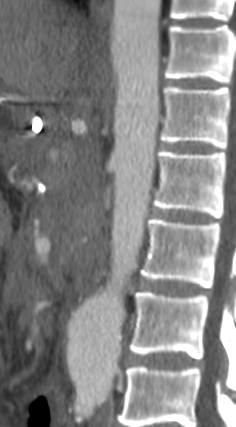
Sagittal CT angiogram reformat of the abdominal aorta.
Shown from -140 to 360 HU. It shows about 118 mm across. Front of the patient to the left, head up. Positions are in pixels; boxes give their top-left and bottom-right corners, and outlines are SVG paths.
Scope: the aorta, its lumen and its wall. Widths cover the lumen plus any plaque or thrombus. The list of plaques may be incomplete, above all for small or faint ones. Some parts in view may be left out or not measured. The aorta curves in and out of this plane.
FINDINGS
Aorta from the descending thoracic part to the abdominal part x1=106 y1=0 x2=160 y2=287: single lumen, without aneurysm or stenosis, up to about 24 mm wide on this picture.
Abdominal aorta x1=59 y1=287 x2=125 y2=403: aneurysmal, only partly in this plane. Non-calcified wall material: (x=63, y=366); (x=67, y=315).
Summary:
Aneurysm of the abdominal aorta. Non-calcified plaque or thrombus.